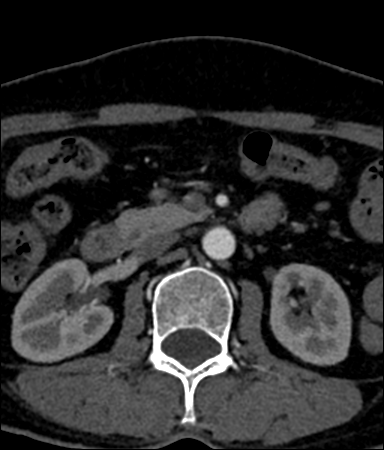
Transverse CT angiogram image through the abdomen.
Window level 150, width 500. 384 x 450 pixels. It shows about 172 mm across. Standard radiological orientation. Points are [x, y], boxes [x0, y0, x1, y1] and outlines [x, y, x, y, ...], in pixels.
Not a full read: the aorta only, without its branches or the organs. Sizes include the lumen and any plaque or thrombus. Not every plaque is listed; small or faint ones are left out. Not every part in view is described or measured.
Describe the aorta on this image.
Abdominal aorta [204, 228, 233, 257]: not aneurysmal, dissected or narrowed, diameter about 14 mm.